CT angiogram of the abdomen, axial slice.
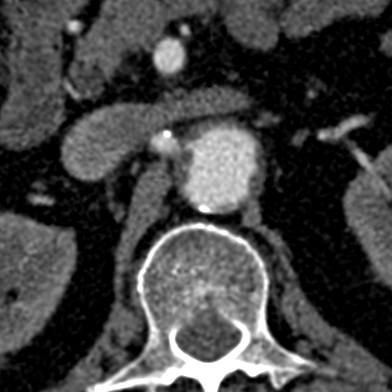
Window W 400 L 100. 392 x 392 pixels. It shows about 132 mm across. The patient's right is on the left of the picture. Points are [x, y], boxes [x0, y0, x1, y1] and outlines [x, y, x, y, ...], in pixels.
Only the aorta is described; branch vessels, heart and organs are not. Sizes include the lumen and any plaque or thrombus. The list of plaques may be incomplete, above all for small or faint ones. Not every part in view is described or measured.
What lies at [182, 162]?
Non-calcified plaque or thrombus in the abdominal aorta.
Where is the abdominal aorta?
[170, 119, 267, 215].
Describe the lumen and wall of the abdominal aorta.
Contrast-filled lumen: outline [218, 128, 241, 131, 253, 141, 255, 167, 247, 179, 247, 193, 243, 197, 210, 210, 204, 203, 192, 201, 184, 186, 190, 179, 189, 169, 194, 158, 190, 144]. Non-calcified plaque or thrombus: outline [208, 119, 229, 119, 242, 125, 242, 129, 218, 126, 185, 145, 193, 153, 191, 166, 187, 169, 189, 179, 183, 185, 189, 197, 185, 202, 172, 183, 170, 168, 174, 165, 170, 163, 170, 157, 184, 133], along the right anterior wall; outline [255, 140, 259, 140, 267, 157, 267, 177, 259, 195, 235, 213, 217, 215, 219, 206, 235, 204, 248, 193, 248, 179, 256, 167], on the left posterior side.
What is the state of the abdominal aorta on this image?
Aneurysmal dilatation.
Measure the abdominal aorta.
Measuring 33 by 33 mm.